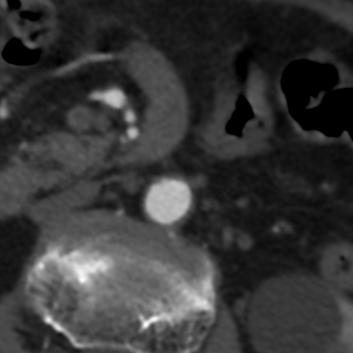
CT angiography of the abdomen, axial slice.
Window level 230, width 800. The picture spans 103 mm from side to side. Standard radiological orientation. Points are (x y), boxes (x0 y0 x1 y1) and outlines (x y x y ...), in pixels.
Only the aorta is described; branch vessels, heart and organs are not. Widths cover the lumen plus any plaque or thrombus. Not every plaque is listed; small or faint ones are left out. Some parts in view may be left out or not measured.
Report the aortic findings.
Abdominal aorta outline (158 176 181 179 193 194 190 217 173 231 153 226 141 212 143 188): single lumen, without aneurysm or stenosis, 16 x 15 mm. Lumen: (167 202), near 400 HU.